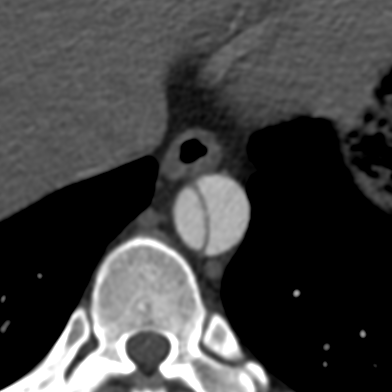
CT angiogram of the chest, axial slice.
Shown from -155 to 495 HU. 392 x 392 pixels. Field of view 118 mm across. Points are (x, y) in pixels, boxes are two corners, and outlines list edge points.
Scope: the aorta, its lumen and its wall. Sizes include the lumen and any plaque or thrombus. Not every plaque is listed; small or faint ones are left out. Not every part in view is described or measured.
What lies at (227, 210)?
False lumen of the descending aorta.
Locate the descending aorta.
Outline (204, 176) (224, 176) (233, 181) (247, 201) (247, 222) (240, 236) (215, 254) (193, 247) (177, 229) (174, 217) (179, 195).
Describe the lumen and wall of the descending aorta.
True lumen: outline (186, 188) (196, 193) (206, 214) (205, 235) (199, 247) (193, 247) (181, 235) (174, 217) (179, 195), along the right wall. False lumen: outline (209, 176) (224, 176) (233, 181) (247, 202) (247, 222) (240, 235) (215, 254) (208, 253) (210, 217) (206, 197) (198, 185), along the left wall, near 290 HU.
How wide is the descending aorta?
About 22 mm across.
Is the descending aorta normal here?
Dissection, with two lumens.